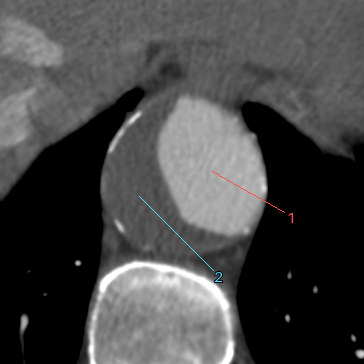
Axial CT angiography image of the aorta.
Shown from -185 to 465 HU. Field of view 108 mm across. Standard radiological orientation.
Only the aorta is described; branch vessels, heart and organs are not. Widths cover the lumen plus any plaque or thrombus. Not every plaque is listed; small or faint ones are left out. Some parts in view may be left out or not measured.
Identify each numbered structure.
1. Lumen of the aorta.
2. Non-calcified wall material in the aorta.
Aneurysm of the aorta. Non-calcified plaque or thrombus.